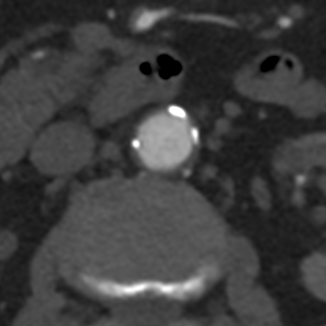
CT angiogram of the abdomen, axial slice.
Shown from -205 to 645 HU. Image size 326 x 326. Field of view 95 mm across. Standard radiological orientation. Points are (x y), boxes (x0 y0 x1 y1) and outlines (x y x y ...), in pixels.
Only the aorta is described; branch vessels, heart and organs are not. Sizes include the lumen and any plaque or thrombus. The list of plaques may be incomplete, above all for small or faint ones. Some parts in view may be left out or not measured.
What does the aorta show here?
Abdominal aorta: outline (159 109 179 109 196 126 198 137 194 158 170 175 146 170 130 147 135 126)
- finding: not aneurysmal, dissected or narrowed
- size: measuring 20 by 19 mm
- lumen: outline (162 111 170 119 189 123 187 133 192 148 179 166 153 170 142 163 142 140 136 134 151 114)
- wall calcification: (136 143), along the right wall; (175 110), on the left anterior side; (194 133), along the left wall